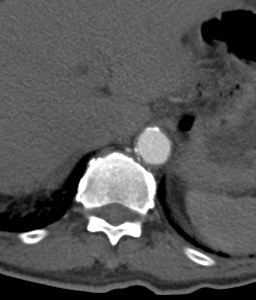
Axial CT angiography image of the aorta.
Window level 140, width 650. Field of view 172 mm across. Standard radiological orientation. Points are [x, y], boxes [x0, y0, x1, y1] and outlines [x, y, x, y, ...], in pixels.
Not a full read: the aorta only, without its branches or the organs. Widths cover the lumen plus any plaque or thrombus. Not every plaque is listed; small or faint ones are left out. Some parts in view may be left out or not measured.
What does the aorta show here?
Aorta [133, 125, 169, 163]: no aneurysm, dissection or stenosis, measuring 26 by 23 mm. Calcified plaque: [156, 129], along the anterior wall.